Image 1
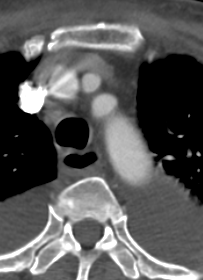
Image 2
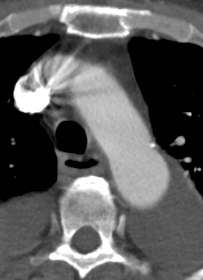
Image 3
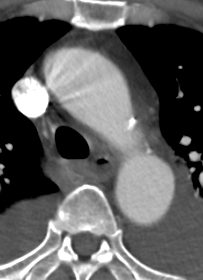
CT angiography of the aorta, axial stack going downward.
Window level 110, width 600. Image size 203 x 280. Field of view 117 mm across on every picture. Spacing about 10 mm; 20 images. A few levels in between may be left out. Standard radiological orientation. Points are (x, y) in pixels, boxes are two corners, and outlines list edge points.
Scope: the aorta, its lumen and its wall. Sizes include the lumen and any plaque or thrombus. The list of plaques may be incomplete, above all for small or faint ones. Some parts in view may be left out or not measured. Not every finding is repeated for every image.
Image 2. Aortic arch outline (57, 58) (73, 58) (80, 62) (103, 67) (124, 91) (136, 109) (146, 127) (149, 142) (166, 162) (168, 170) (166, 190) (150, 206) (132, 205) (121, 194) (114, 183) (108, 158) (97, 144) (89, 126) (73, 103) (74, 95) (72, 93) (50, 91) (47, 88) (47, 77): single lumen, without aneurysm or stenosis, seen along its length, about 30 mm in width.
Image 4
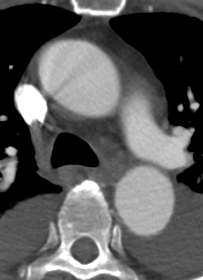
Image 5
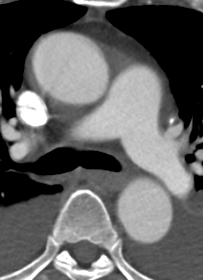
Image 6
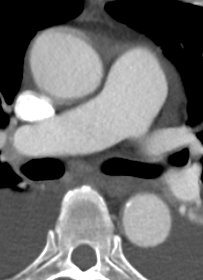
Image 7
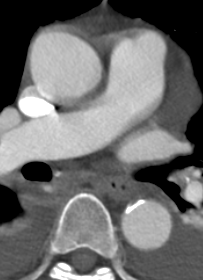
Image 5. Ascending aorta outline (61, 32) (70, 32) (88, 38) (98, 47) (108, 65) (107, 89) (95, 101) (82, 104) (65, 103) (56, 100) (49, 93) (45, 93) (39, 86) (36, 75) (33, 73) (33, 52) (41, 39) (53, 33): mildly dilated, about 44 mm across. Descending aorta outline (147, 181) (155, 181) (168, 193) (171, 217) (164, 235) (152, 242) (140, 242) (128, 234) (118, 217) (118, 200) (126, 188): mild dilatation, about 34 mm across.
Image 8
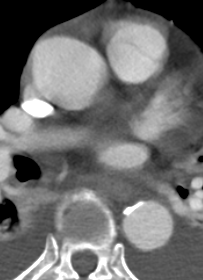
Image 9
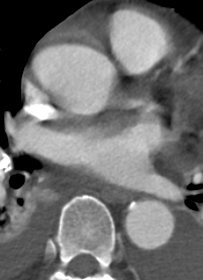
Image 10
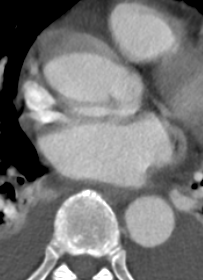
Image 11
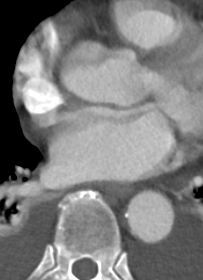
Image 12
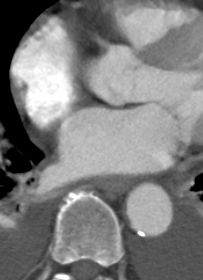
Image 11. Descending aorta outline (142, 191) (159, 192) (169, 201) (173, 211) (173, 222) (169, 232) (163, 238) (152, 242) (137, 240) (127, 232) (123, 225) (123, 211) (126, 204): not aneurysmal, dissected or narrowed, about 30 mm across. Non-calcified wall material: (126, 224), on the right side. Wall calcification: (127, 215), along the right wall.
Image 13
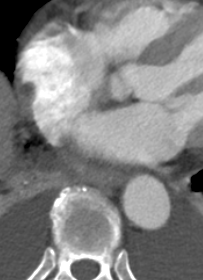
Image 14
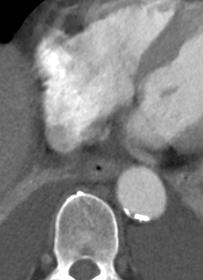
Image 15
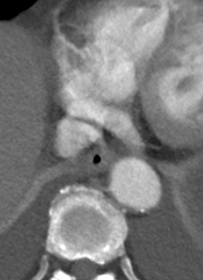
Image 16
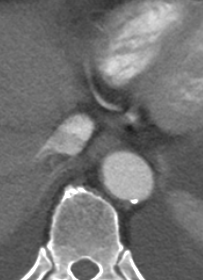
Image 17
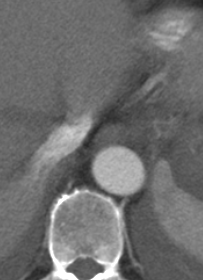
Image 17. Descending aorta outline (110, 146) (120, 146) (130, 150) (139, 159) (144, 168) (141, 186) (129, 194) (116, 194) (106, 190) (97, 182) (92, 171) (92, 164) (96, 155) (102, 149): no aneurysm, dissection or stenosis, about 29 mm across.
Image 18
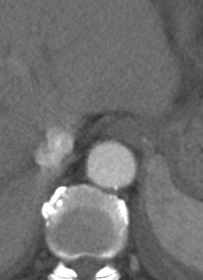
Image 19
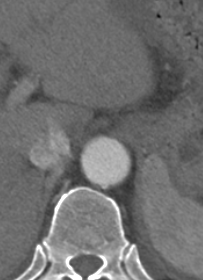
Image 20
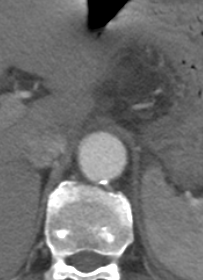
Image 20. Aorta outline (98, 132) (111, 134) (119, 139) (125, 145) (129, 157) (129, 162) (123, 175) (108, 185) (100, 185) (89, 181) (83, 175) (78, 163) (78, 146) (80, 142) (88, 135): mild dilatation, measuring 32 by 30 mm. Non-calcified wall material: (113, 180), on the left posterior side. Wall calcification: (103, 182), along the posterior wall.
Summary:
Mild dilatation of the ascending aorta, aortic arch and descending aorta, seen from images 3 to 20. No dissection or stenosis on these images. Atherosclerosis, with calcified and non-calcified wall material.